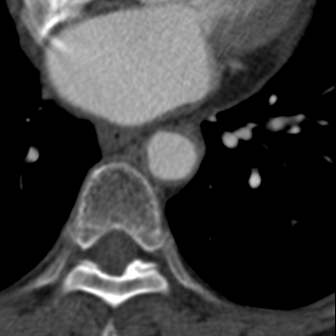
Transverse CT angiography image through the chest.
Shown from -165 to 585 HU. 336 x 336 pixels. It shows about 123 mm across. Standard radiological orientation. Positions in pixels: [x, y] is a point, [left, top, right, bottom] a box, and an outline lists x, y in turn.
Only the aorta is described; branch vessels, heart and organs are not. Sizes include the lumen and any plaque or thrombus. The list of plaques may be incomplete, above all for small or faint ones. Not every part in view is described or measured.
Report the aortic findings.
[{"segment": "descending thoracic aorta", "location": "outline [159, 132, 177, 134, 192, 145, 194, 162, 185, 175, 160, 177, 151, 171, 149, 144]", "finding": "not aneurysmal, dissected or narrowed", "size": "measuring 18 by 17 mm", "patent lumen": "about 310 HU"}]